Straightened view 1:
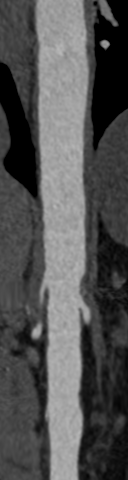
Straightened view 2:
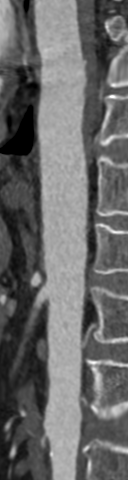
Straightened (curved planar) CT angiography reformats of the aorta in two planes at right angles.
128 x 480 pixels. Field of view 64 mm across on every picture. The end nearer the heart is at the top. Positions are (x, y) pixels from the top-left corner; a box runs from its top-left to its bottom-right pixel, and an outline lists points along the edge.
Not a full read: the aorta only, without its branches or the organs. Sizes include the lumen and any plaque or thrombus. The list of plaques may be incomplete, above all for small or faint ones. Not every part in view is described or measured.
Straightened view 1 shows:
Aorta from the descending thoracic part to the abdominal part (35, 0)-(94, 479): single lumen, without aneurysm or stenosis, greatest width here about 28 mm. Non-calcified wall material: (87, 145); (88, 15).
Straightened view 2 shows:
Aorta from the descending thoracic part to the abdominal part (32, 0)-(96, 479): no aneurysm, dissection or stenosis, up to about 28 mm wide on this picture. Non-calcified wall material: (85, 12); (88, 114). Wall calcification: (52, 454).
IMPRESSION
No aneurysm, dissection or stenosis here. Atherosclerosis, with calcified plaque and non-calcified plaque or thrombus.